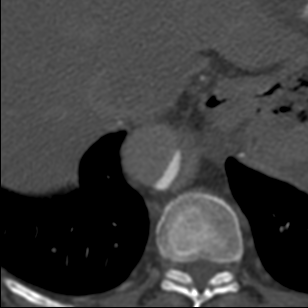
CT angiogram of the aorta, axial slice.
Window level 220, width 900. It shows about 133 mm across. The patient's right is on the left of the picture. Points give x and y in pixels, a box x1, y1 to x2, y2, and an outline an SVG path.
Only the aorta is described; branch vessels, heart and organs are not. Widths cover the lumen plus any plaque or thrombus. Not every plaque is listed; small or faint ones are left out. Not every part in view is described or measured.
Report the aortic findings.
Aorta outline M149 128L179 129L190 139L195 152V165L190 176L179 186L155 189L150 183L136 177L127 167L126 151L130 141Z: dissection, diameter about 29 mm. True lumen: outline M171 150L181 152L178 174L170 186L155 189L153 185L168 164Z, on the left posterior side, near 380 HU. Non-calcified plaque or thrombus: (x=148, y=154), nearly circumferential.